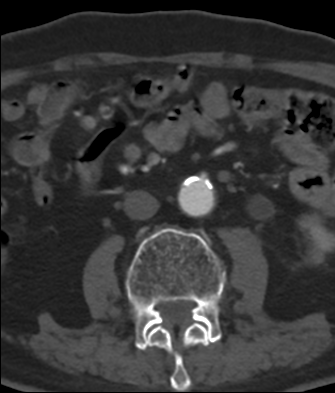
Axial CT angiography image of the abdomen.
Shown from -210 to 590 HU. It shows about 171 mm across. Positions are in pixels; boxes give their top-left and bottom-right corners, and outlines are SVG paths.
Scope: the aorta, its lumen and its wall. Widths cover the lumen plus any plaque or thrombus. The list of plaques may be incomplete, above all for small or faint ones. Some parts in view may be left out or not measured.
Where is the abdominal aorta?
x1=181 y1=177 x2=211 y2=214.
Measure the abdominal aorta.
About 16 mm wide, cut at a slant.
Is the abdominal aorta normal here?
Single lumen, without aneurysm or stenosis.
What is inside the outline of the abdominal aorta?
Patent lumen: about 330 HU. Wall calcification: (x=192, y=179), on the right anterior side; (x=209, y=185), along the left anterior wall.